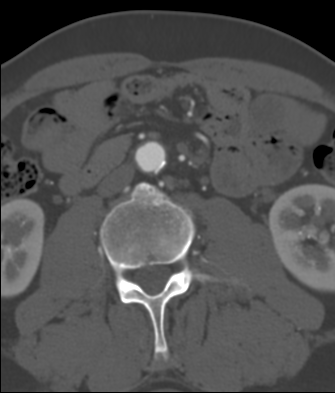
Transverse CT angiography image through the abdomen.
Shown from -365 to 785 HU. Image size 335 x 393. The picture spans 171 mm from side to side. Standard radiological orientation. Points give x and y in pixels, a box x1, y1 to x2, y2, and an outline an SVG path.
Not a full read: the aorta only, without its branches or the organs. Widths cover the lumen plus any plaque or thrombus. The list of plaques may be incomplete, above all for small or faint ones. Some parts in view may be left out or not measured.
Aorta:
Abdominal aorta outline M149 141L158 143L164 149V165L159 172L145 171L135 159L136 151Z: no aneurysm, dissection or stenosis, 16 x 15 mm. Contrast-filled lumen: near 460 HU. Wall calcification: (x=162, y=163), on the left posterior side.
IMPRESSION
No aneurysm, dissection or stenosis here. Atherosclerosis, with aortic wall calcification.